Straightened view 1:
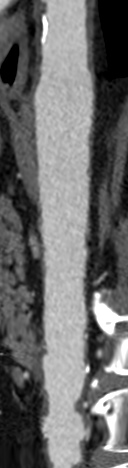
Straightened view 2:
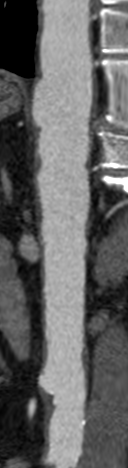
Straightened (curved planar) CT angiogram reformats of the aorta in two planes at right angles.
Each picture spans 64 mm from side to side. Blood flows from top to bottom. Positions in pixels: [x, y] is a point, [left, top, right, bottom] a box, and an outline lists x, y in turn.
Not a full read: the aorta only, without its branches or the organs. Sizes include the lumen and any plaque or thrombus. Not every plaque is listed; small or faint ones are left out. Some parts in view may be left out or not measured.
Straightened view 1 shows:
Aorta from the descending thoracic part to the abdominal part [31, 0, 93, 467]: wider than usual near the diaphragm, up to about 30 mm wide on this picture. Non-calcified wall material: [37, 78]; outline [36, 0, 46, 2, 45, 12, 40, 20, 37, 18, 38, 2]; [46, 406]. Calcified plaque: [45, 23]; [87, 369].
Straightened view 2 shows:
Aorta from the descending thoracic part to the abdominal part [33, 0, 95, 467]: not aneurysmal, dissected or narrowed, greatest width here about 28 mm. Non-calcified wall material: [49, 399].
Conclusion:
Mild dilatation of the aorta. Atherosclerosis, with calcified plaque and non-calcified plaque or thrombus.